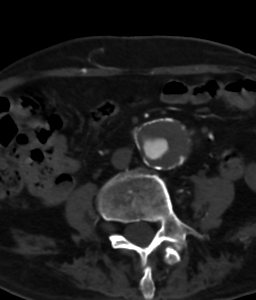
CT angiogram of the abdomen, axial slice.
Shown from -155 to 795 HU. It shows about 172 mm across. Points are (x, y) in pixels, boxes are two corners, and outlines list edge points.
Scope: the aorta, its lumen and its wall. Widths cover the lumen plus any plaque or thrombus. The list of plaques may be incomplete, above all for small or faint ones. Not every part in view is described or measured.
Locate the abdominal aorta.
(130, 114)-(191, 169).
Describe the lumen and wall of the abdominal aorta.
Patent lumen: (155, 149), on the right posterior side, near 420 HU. Non-calcified wall material: outline (161, 114) (171, 122) (181, 120) (190, 143) (188, 153) (183, 151) (178, 161) (165, 167) (145, 158) (135, 136) (135, 130) (144, 122) (161, 121) (161, 116) (154, 116), near 50 HU. Calcified plaque: (158, 168), along the posterior wall.
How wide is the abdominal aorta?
About 38 mm across.
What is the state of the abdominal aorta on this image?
Aneurysm.